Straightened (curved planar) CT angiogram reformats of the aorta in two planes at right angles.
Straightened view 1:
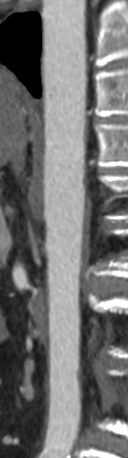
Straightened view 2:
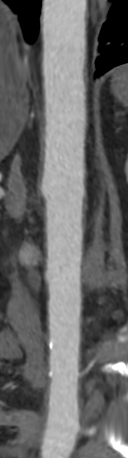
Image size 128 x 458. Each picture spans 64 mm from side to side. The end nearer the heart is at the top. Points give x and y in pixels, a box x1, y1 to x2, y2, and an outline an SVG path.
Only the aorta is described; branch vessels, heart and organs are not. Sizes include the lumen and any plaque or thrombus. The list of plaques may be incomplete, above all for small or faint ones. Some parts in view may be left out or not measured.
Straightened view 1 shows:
Aorta from the descending thoracic part to the abdominal part: x1=42 y1=0 x2=85 y2=457
- finding: single lumen, without aneurysm or stenosis
- size: up to about 21 mm wide on this picture
- wall calcification: (x=68, y=457)
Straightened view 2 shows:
Aorta from the descending thoracic part to the abdominal part: x1=42 y1=0 x2=87 y2=457
- finding: not aneurysmal, dissected or narrowed
- size: greatest width here about 21 mm
- wall calcification: (x=51, y=345)
Conclusion:
No aneurysm, dissection or stenosis here. Atherosclerosis, with aortic wall calcification.